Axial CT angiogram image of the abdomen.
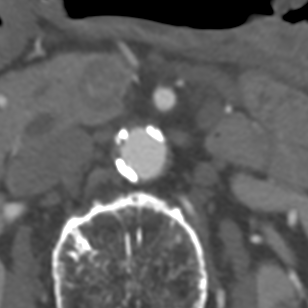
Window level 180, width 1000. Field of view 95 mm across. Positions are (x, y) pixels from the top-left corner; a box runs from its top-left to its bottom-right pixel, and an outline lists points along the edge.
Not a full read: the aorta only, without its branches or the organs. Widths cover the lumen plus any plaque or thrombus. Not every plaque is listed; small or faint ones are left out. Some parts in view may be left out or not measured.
FINDINGS
Abdominal aorta (113, 124)-(170, 181): single lumen, without aneurysm or stenosis, about 18 mm across. Contrast-filled lumen: outline (135, 130) (144, 130) (164, 148) (160, 165) (146, 177) (141, 177) (121, 152), near 370 HU. Wall calcification: (120, 165), on the right posterior side; (123, 134), on the right anterior side; (151, 131), along the left anterior wall.
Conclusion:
No aneurysm, dissection or stenosis here. Atherosclerosis, with aortic wall calcification.